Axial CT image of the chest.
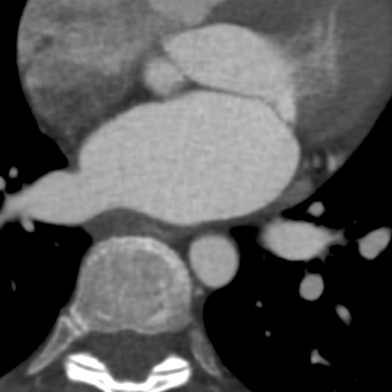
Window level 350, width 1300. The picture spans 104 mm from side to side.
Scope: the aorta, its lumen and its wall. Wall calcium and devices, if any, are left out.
Aortic parts shown: proximal ascending aorta and descending thoracic aorta.
Arterial phase. Attenuation in the aorta is near 520 HU.